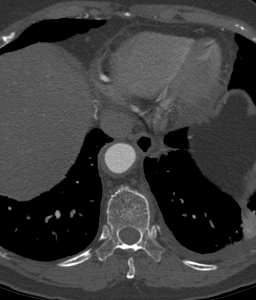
CT angiogram of the aorta, axial slice.
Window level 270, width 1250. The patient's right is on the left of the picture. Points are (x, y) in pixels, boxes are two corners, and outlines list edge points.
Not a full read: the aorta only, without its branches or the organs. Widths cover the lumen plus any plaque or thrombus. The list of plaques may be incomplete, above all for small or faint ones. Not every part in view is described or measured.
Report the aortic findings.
Aorta (100, 142)-(135, 176): non-enhancing thickening of the wall. Lumen: (119, 157), 75% of the cross-section, about 460 HU. Wall thickening: outline (108, 145) (110, 145) (110, 147) (107, 148) (104, 154) (104, 161) (108, 168) (115, 173) (121, 173) (127, 169) (129, 169) (129, 171) (122, 175) (112, 175) (105, 171) (101, 164) (101, 154), along the right posterior wall.